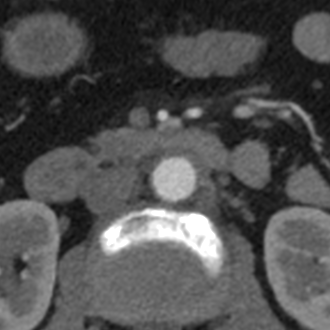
CT angiogram of the abdomen, axial slice.
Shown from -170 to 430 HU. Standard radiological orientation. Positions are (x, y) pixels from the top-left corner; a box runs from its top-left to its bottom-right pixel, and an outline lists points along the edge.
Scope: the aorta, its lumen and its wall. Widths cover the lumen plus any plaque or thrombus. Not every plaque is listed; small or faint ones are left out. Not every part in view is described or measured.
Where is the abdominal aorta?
Outline (163, 158) (187, 158) (196, 169) (196, 182) (187, 198) (169, 203) (156, 193) (151, 175).
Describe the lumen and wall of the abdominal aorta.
Lumen: near 260 HU.
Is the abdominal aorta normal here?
Single lumen, without aneurysm or stenosis.